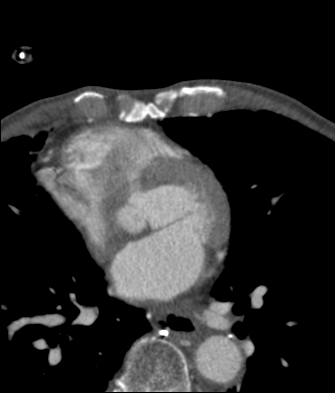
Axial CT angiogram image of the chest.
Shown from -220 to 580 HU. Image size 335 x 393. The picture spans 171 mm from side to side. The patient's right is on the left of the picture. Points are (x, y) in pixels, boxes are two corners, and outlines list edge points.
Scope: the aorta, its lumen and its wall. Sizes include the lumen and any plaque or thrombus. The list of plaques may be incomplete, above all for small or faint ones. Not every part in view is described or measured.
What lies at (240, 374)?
Non-calcified wall material in the descending aorta.
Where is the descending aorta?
(194, 334)-(249, 389).
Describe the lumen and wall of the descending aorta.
Patent lumen: (218, 360). Non-calcified wall material: outline (233, 337) (243, 344) (243, 353) (249, 357) (248, 372) (235, 387) (211, 388) (199, 379) (195, 370) (198, 369) (202, 375) (211, 380) (222, 383) (229, 380) (240, 367) (241, 360) (237, 347) (230, 341), on the left posterior side, about 40 HU.
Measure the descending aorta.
Partly outside the picture.
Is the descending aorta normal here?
Single lumen, without aneurysm or stenosis.